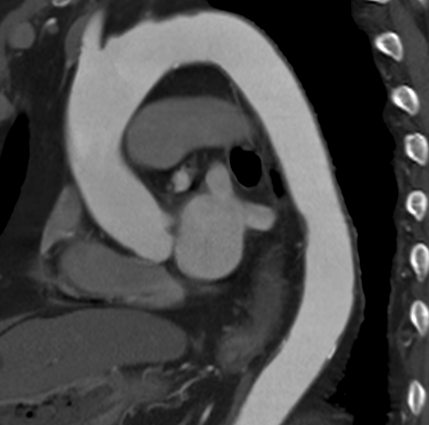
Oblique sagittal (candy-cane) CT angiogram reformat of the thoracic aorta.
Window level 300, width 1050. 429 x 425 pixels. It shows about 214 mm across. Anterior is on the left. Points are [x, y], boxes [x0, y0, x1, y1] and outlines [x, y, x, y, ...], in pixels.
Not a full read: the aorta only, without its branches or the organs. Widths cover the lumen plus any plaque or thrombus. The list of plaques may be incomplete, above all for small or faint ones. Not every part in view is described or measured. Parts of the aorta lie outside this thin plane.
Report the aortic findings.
Aorta from the ascending part to the diaphragm outline [202, 13, 245, 23, 287, 69, 312, 119, 348, 238, 351, 300, 340, 342, 277, 424, 236, 424, 299, 316, 310, 227, 247, 94, 220, 62, 179, 60, 138, 99, 107, 164, 75, 170, 81, 159, 70, 106, 86, 41, 95, 40, 96, 49, 105, 51, 114, 38, 144, 23]: no aneurysm, dissection or stenosis, up to about 33 mm wide on this picture.